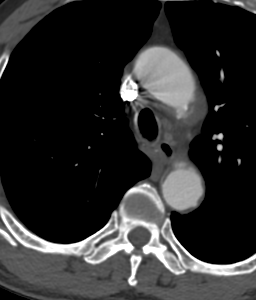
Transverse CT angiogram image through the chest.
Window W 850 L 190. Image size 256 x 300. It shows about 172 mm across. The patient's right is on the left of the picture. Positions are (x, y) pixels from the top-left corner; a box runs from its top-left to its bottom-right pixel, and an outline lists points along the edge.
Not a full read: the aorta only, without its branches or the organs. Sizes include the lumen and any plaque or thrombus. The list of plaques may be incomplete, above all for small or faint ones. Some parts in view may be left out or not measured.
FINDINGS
Ascending aorta outline (154, 47) (165, 48) (175, 54) (186, 66) (192, 79) (199, 86) (204, 99) (204, 113) (197, 123) (186, 125) (177, 120) (170, 113) (167, 104) (155, 97) (143, 85) (142, 81) (134, 72) (135, 64) (139, 56) (147, 49): not aneurysmal, dissected or narrowed, cut lengthwise, about 30 mm wide. Lumen: outline (154, 47) (165, 48) (175, 54) (191, 76) (192, 98) (183, 107) (185, 110) (180, 117) (177, 117) (176, 107) (158, 99) (143, 85) (148, 78) (146, 76) (139, 78) (134, 72) (139, 56). Non-calcified wall material: (172, 110); outline (195, 82) (203, 95) (204, 113) (197, 123) (186, 125) (178, 120) (188, 109) (188, 103) (193, 98).
Descending aorta (160, 163)-(205, 210): mild dilatation, diameter about 32 mm. Lumen: (182, 189). Non-calcified wall material: outline (177, 163) (179, 167) (182, 166) (183, 163) (191, 164) (202, 173) (205, 180) (205, 191) (198, 203) (197, 200) (203, 190) (199, 176) (190, 167) (188, 169) (179, 167) (172, 171) (161, 185) (162, 193) (160, 193) (160, 180) (163, 173) (170, 166), on the anterior side, near 70 HU.
Impression:
Mild dilatation of the descending aorta. Non-calcified plaque or thrombus.